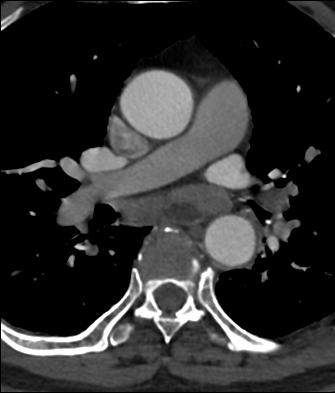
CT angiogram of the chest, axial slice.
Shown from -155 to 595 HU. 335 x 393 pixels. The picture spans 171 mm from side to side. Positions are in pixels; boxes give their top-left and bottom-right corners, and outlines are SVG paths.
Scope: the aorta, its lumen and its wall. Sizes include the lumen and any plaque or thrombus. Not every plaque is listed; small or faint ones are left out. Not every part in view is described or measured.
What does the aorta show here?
Proximal ascending aorta: x1=121 y1=69 x2=193 y2=138
- finding: borderline in width, below aneurysm size; no dissection or stenosis
- size: diameter about 36 mm
- lumen: about 330 HU
Descending aorta: x1=204 y1=215 x2=256 y2=266
- finding: single lumen, without aneurysm or stenosis
- size: 27 x 27 mm
- lumen: about 300 HU